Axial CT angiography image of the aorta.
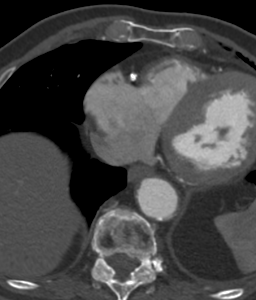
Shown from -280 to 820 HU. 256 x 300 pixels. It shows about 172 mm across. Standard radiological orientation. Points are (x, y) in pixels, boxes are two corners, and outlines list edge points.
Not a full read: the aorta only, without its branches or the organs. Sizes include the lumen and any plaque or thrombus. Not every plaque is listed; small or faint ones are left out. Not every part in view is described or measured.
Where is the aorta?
Outline (146, 178) (158, 178) (166, 181) (179, 192) (180, 205) (170, 219) (156, 220) (146, 215) (136, 202) (136, 186).
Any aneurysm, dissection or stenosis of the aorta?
No aneurysm, dissection or stenosis.
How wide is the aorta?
About 27 mm wide, cut at a slant.
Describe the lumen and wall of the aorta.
Lumen: near 440 HU.